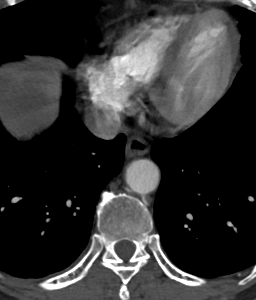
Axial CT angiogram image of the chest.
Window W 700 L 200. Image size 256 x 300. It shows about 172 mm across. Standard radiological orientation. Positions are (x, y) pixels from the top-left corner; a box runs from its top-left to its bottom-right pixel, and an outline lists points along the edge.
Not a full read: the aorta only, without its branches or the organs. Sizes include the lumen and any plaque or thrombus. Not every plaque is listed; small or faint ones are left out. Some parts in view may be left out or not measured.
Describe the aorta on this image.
Descending aorta (122, 157)-(158, 194): single lumen, without aneurysm or stenosis, about 25 mm across. Lumen: outline (138, 160) (148, 160) (156, 167) (158, 173) (155, 187) (144, 194) (134, 191) (126, 179) (128, 167). Non-calcified plaque or thrombus: outline (134, 157) (147, 158) (135, 160) (127, 167) (125, 179) (133, 190) (130, 191) (122, 181) (122, 169) (124, 165), along the right wall.